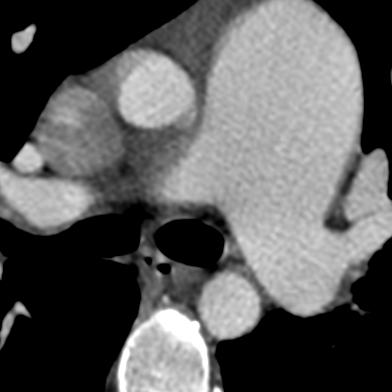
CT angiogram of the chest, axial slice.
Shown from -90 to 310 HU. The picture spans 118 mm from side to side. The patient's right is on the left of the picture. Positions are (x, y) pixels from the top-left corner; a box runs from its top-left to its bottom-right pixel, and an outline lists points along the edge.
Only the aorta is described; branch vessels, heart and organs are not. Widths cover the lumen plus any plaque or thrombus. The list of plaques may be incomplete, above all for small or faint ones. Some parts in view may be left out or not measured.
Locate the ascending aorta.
(120, 52)-(193, 127).
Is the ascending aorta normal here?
Normal.
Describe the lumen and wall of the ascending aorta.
Patent lumen: about 210 HU.
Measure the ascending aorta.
24 x 22 mm.
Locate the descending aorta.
(201, 273)-(258, 336).
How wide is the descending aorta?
19 x 17 mm.
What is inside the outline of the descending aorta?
Patent lumen: near 210 HU.
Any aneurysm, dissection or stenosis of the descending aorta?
Unremarkable.